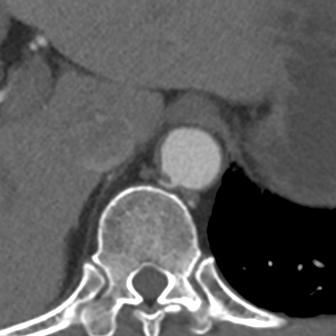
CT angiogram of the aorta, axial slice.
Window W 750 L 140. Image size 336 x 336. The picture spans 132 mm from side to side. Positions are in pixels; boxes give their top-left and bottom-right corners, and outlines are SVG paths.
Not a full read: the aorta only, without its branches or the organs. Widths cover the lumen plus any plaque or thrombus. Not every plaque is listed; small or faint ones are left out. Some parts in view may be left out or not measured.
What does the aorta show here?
[{"segment": "aorta", "location": "outline M185 125L207 127L222 141L226 150L224 172L210 187L201 191L179 189L167 179L160 166L162 144L172 132Z", "finding": "not aneurysmal, dissected or narrowed", "size": "measuring 26 by 26 mm", "patent lumen": "outline M176 130H189L191 134L200 132L217 149V168L210 179L198 187L185 186L180 181L174 184L172 177L164 170V147Z", "non-calcified plaque or thrombus": "outline M185 125L207 127L222 141L226 150L224 172L210 187L201 191H185L174 185L180 182L185 187L198 188L208 182L218 168L220 156L207 135L200 131H186L183 129Z, on the left side"}]